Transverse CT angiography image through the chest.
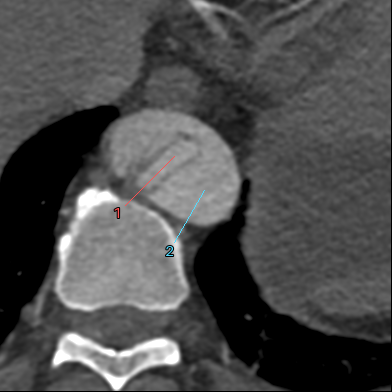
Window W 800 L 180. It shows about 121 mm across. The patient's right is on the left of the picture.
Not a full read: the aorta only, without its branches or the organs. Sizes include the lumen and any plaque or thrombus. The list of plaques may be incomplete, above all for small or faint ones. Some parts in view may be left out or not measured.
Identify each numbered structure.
1. True lumen of the descending thoracic aorta.
2. False lumen of the descending thoracic aorta.
Dissection of the descending thoracic aorta.